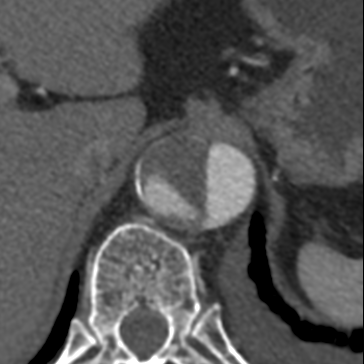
Axial CT angiogram image of the aorta.
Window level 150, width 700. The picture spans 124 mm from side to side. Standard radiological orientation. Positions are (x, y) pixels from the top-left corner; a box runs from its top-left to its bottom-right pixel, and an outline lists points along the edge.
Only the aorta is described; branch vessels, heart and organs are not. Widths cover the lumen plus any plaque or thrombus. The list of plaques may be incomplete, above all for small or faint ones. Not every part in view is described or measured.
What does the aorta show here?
Aorta outline (175, 128) (208, 132) (239, 151) (253, 169) (253, 191) (249, 201) (235, 215) (217, 225) (176, 227) (164, 223) (148, 211) (136, 193) (136, 167) (140, 155) (152, 139): dissection, with two lumens, measuring 41 by 34 mm. True lumen: outline (219, 143) (233, 147) (249, 161) (253, 191) (249, 201) (235, 215) (217, 225) (209, 225) (209, 151), along the left wall. False lumen: outline (151, 181) (166, 185) (176, 193) (188, 206) (186, 212) (164, 213) (150, 205) (145, 196), on the right posterior side, about 220 HU. Non-calcified plaque or thrombus: (176, 161), on the right anterior side.